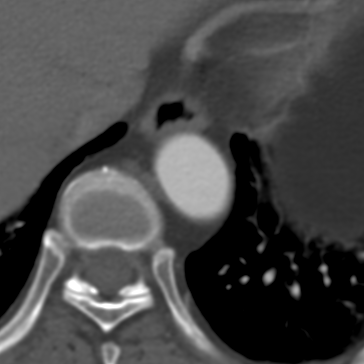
CT angiogram of the chest, axial slice.
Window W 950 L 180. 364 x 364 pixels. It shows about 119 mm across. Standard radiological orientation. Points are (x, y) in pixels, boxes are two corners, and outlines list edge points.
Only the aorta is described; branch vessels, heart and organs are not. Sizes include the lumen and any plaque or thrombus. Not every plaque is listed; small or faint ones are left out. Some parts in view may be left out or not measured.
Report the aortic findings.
Descending aorta (155, 134)-(230, 224): single lumen, without aneurysm or stenosis, about 22 mm wide, cut at a slant.